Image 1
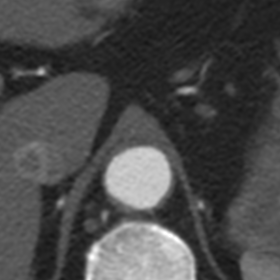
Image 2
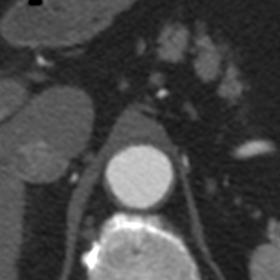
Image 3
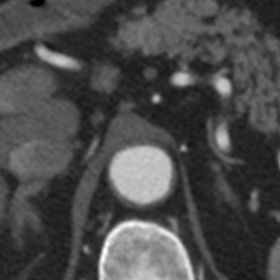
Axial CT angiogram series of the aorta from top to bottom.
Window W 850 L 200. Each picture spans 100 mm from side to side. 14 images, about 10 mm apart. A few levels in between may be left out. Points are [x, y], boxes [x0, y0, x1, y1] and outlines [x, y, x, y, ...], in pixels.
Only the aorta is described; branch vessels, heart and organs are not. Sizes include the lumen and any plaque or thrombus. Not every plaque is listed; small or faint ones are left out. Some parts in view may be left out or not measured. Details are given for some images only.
Image 3. Aorta [113, 147, 170, 200]: no aneurysm, dissection or stenosis, diameter about 20 mm.
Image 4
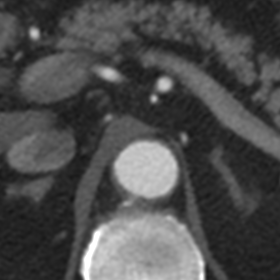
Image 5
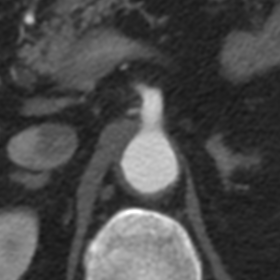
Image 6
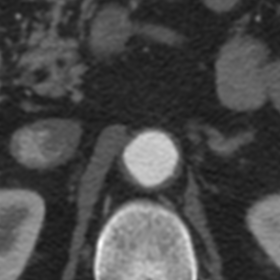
Image 4. Aorta [117, 143, 176, 194]: no aneurysm, dissection or stenosis, 22 x 19 mm.
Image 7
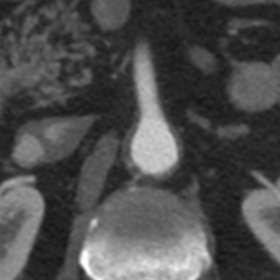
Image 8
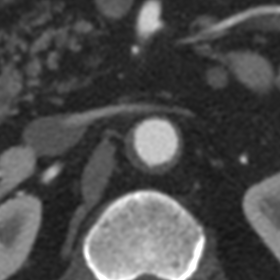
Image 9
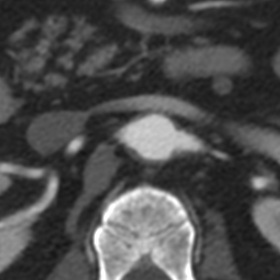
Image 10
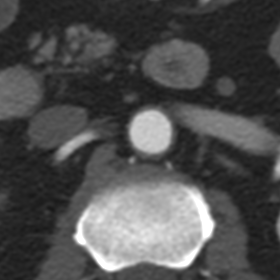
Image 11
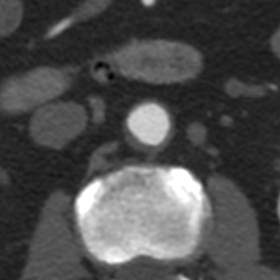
Image 9. Abdominal aorta [124, 117, 176, 157]: no aneurysm, dissection or stenosis, short axis about 14 mm (oblique cut).
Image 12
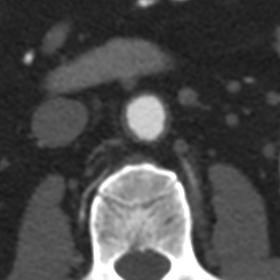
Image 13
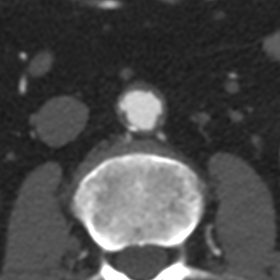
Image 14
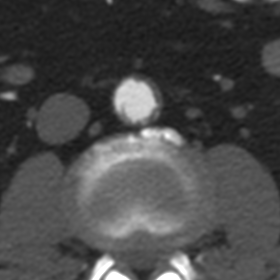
Image 13. Abdominal aorta [124, 92, 159, 129]: single lumen, without aneurysm or stenosis, 14 x 13 mm.
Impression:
No aneurysm, dissection or stenosis on these images.